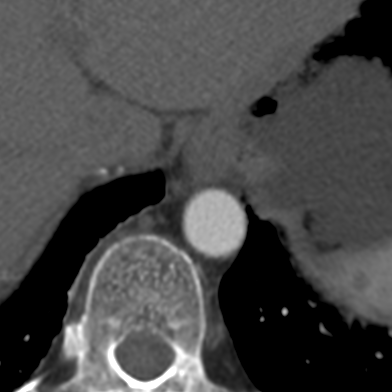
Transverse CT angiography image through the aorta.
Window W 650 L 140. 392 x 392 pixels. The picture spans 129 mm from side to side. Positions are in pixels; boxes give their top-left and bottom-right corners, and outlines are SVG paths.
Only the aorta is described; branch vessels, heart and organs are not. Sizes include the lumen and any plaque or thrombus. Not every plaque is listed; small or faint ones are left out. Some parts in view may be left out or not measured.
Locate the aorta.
Outline M204 192H223L242 213V235L238 243L225 252L200 250L188 234V209Z.
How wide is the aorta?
21 x 19 mm.
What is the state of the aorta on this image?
Not aneurysmal, dissected or narrowed.
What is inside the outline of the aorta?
Contrast-filled lumen: near 260 HU.